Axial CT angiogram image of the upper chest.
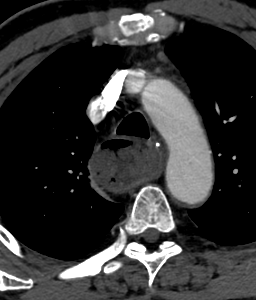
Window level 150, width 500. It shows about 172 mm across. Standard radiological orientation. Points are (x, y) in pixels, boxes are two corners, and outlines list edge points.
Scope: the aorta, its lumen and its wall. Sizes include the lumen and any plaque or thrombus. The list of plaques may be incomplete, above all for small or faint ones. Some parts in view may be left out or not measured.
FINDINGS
Aortic arch outline (129, 73) (144, 75) (150, 80) (169, 81) (187, 99) (197, 116) (210, 151) (212, 178) (206, 196) (193, 208) (179, 204) (167, 185) (166, 168) (170, 153) (168, 145) (144, 109) (141, 96) (130, 90) (127, 83): not aneurysmal, dissected or narrowed, seen along its length, about 30 mm in width. Non-calcified plaque or thrombus: (188, 206), about 40 HU.
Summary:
No aneurysm, dissection or stenosis here. Atherosclerosis, with non-calcified plaque or thrombus.